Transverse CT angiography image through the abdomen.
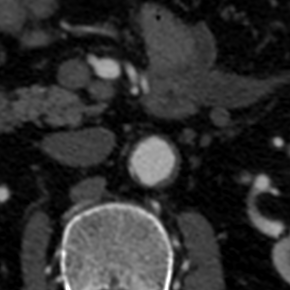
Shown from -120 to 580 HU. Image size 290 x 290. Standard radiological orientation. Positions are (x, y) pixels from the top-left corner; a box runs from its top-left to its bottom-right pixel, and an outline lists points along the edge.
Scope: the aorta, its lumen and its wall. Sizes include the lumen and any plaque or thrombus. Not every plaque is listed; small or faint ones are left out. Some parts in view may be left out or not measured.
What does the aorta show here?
Abdominal aorta: (129, 137)-(176, 185)
- finding: not aneurysmal, dissected or narrowed
- contrast-filled lumen: outline (151, 139) (164, 142) (173, 160) (162, 178) (149, 183) (138, 175) (131, 159) (138, 147)